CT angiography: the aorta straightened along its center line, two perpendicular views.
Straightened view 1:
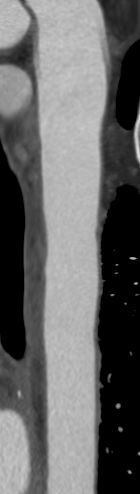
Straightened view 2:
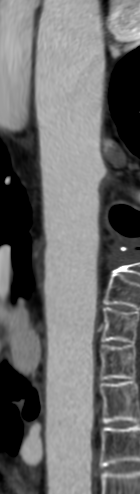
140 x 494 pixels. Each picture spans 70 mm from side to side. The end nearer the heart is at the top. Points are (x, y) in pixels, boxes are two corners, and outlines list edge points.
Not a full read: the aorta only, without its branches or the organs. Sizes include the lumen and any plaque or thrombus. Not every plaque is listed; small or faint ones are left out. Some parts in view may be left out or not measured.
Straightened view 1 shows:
Aorta from the ascending part to the descending thoracic part outline (29, 0) (95, 0) (102, 18) (103, 35) (100, 40) (106, 92) (98, 142) (100, 177) (95, 229) (98, 282) (92, 339) (95, 359) (93, 372) (95, 380) (93, 493) (47, 493) (49, 473) (48, 383) (44, 340) (47, 229) (43, 210) (40, 110) (35, 64) (40, 27): single lumen, without aneurysm or stenosis, greatest width here about 34 mm.
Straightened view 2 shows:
Aorta from the ascending part to the descending thoracic part outline (45, 0) (97, 0) (97, 13) (103, 23) (104, 79) (99, 138) (100, 155) (106, 169) (97, 187) (99, 241) (92, 337) (91, 493) (48, 493) (47, 485) (48, 338) (44, 291) (47, 241) (36, 97) (38, 33): no aneurysm, dissection or stenosis, up to about 34 mm wide on this picture.
Impression:
No aneurysm, dissection or stenosis here.